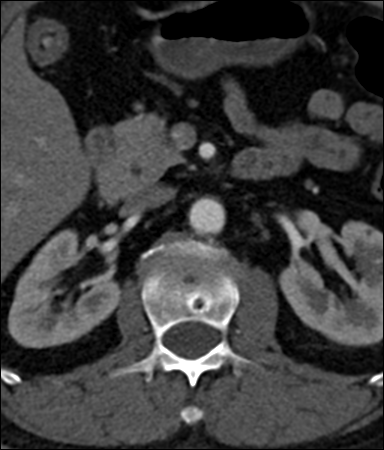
Transverse CT angiography image through the abdomen.
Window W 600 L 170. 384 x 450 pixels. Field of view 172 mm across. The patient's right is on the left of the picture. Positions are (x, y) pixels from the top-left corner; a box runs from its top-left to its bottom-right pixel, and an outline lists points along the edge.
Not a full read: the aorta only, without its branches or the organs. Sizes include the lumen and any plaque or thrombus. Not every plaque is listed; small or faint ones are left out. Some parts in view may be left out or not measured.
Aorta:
Abdominal aorta outline (199, 200) (215, 201) (222, 208) (224, 222) (217, 231) (198, 233) (191, 224) (192, 206): single lumen, without aneurysm or stenosis, 16 x 15 mm.
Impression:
No aneurysm, dissection or stenosis here.